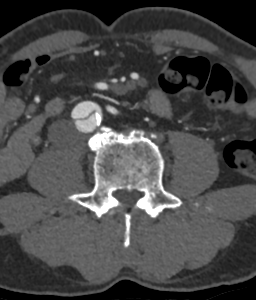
CT angiography of the abdomen, axial slice.
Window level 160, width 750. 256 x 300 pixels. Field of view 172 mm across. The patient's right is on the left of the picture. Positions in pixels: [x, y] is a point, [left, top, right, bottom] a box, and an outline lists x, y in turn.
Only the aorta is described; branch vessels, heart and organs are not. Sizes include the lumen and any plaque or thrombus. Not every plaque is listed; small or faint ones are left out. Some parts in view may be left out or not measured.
Findings:
Abdominal aorta outline [83, 102, 92, 102, 100, 109, 100, 122, 91, 131, 80, 130, 72, 116, 75, 107]: dissection, about 20 mm across. True lumen: outline [89, 117, 95, 119, 96, 125, 94, 128, 91, 131, 80, 130, 77, 127, 76, 121, 86, 120], along the posterior wall. False lumen: outline [83, 102, 92, 102, 96, 104, 100, 112, 93, 109, 86, 116, 73, 117, 73, 110, 78, 104], on the anterior side, about 350 HU. Wall calcification: [98, 118], on the left side.
Impression:
Dissection of the abdominal aorta. Aortic wall calcification.